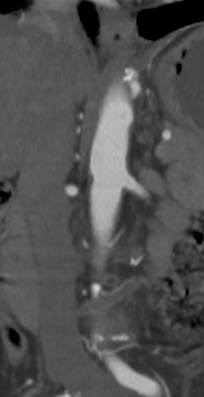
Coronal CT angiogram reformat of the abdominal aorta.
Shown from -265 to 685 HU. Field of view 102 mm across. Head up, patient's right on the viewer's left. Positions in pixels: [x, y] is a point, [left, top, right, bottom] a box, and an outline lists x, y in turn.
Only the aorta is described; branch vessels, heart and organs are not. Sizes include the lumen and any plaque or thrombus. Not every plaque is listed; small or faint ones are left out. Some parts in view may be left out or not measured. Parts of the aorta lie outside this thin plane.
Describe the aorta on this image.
Abdominal aorta: outline [112, 92, 120, 92, 123, 95, 127, 108, 125, 113, 127, 115, 125, 176, 113, 210, 111, 225, 108, 231, 99, 234, 94, 221, 92, 204, 94, 175, 91, 170, 91, 151, 103, 112, 103, 107, 100, 105, 107, 104]
- finding: single lumen, without aneurysm or stenosis
- size: greatest width here about 16 mm